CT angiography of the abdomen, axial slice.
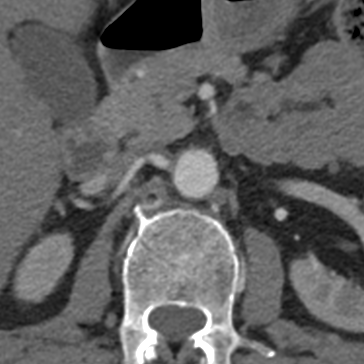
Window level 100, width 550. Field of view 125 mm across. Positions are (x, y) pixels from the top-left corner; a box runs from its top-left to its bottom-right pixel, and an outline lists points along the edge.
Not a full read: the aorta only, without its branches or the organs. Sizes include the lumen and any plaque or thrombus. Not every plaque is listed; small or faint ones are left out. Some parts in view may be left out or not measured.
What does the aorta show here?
Abdominal aorta: outline (187, 151) (205, 151) (215, 163) (217, 181) (204, 195) (188, 197) (173, 182) (175, 163)
- finding: no aneurysm, dissection or stenosis
- size: 16 x 15 mm
- contrast-filled lumen: about 200 HU